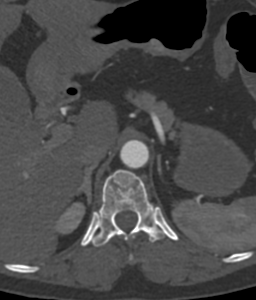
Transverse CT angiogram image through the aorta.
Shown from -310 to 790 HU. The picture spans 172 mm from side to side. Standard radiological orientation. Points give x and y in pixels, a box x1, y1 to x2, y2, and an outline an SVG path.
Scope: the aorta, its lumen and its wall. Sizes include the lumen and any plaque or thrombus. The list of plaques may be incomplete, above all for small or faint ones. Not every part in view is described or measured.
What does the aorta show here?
Aorta: x1=121 y1=140 x2=148 y2=167
- finding: normal
- size: 19 x 18 mm